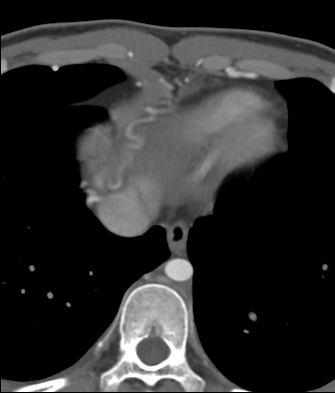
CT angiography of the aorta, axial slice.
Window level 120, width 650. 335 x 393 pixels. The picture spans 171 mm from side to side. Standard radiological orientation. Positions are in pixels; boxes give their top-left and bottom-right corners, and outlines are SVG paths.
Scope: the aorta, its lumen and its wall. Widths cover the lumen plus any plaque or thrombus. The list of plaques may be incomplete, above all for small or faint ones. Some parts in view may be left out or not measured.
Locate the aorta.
Outline M173 259H182L189 265L190 274L186 278L174 279L166 271V265Z.
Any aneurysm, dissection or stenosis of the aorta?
Single lumen, without aneurysm or stenosis.
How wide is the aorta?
13 x 11 mm.
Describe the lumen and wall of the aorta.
Lumen: near 300 HU.